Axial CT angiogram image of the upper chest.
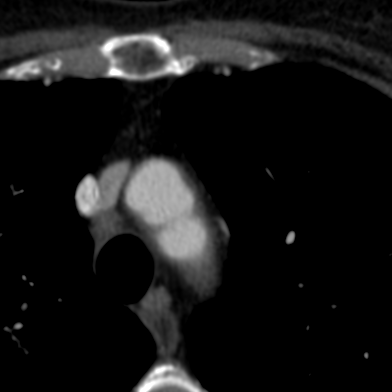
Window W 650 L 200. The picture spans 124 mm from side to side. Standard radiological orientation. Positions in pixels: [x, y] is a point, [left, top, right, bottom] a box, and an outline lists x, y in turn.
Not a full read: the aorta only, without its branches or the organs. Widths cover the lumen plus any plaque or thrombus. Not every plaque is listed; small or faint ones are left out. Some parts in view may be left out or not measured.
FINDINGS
Aortic arch outline [154, 161, 173, 168, 190, 194, 190, 217, 203, 230, 203, 245, 192, 256, 172, 256, 161, 243, 163, 225, 149, 222, 134, 205, 138, 185]: no aneurysm, dissection or stenosis, cut off-center by this plane.
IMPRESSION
No aneurysm, dissection or stenosis here.